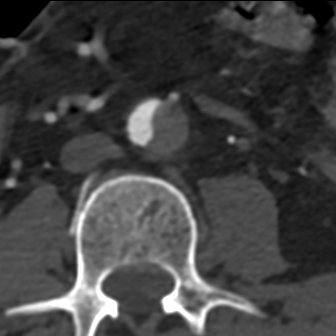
CT angiography of the abdomen, axial slice.
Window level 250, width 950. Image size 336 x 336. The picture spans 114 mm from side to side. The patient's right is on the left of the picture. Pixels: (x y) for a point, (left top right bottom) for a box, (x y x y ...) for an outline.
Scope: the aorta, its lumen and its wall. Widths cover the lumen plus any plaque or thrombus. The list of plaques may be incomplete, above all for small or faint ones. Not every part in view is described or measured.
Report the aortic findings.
Abdominal aorta outline (144 101 169 101 183 113 185 137 173 151 149 153 129 137 129 116): dissection, with two lumens, about 19 mm across. True lumen: outline (144 101 158 101 159 105 151 117 149 133 141 143 135 143 129 137 129 116), along the right wall. False lumen: outline (163 101 173 103 183 113 185 137 169 153 149 153 141 144 150 133 152 117), on the left side, about 80 HU.